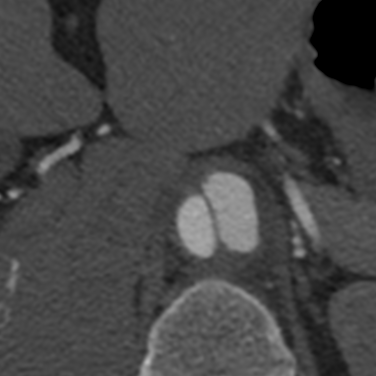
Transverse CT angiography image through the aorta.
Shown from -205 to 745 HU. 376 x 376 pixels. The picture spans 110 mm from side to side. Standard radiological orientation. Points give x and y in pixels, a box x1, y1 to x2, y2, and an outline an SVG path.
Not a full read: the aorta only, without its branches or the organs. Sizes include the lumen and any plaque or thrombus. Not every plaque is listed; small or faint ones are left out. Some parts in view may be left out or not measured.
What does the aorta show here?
Aorta x1=178 y1=173 x2=256 y2=254: dissection, measuring 25 by 22 mm. True lumen: outline M190 196H196L213 221L214 247L209 254L190 252L178 233V210Z, on the right posterior side, about 390 HU. False lumen: outline M215 173L237 175L251 189L256 244L250 250H237L215 222V210L204 194V184Z, along the left anterior wall, near 340 HU.